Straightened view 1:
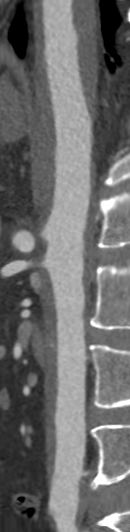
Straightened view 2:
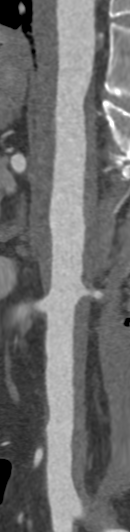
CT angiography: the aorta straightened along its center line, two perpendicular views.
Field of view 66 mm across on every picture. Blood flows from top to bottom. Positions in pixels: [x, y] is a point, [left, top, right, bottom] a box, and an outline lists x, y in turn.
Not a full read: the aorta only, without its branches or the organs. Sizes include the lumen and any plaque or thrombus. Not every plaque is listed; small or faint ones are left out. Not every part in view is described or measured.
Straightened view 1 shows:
Aorta from the descending thoracic part to the abdominal part [29, 0, 97, 304]: non-enhancing thickening of the wall that narrows the lumen, up to about 30 mm wide on this picture. Lumen: outline [43, 0, 71, 0, 71, 23, 77, 40, 77, 70, 91, 133, 90, 190, 81, 256, 84, 297, 61, 302, 55, 301, 51, 276, 41, 263, 48, 247, 48, 241, 41, 234, 54, 205, 57, 146, 44, 53]. Wall thickening: outline [34, 0, 42, 0, 43, 53, 56, 136, 53, 205, 41, 232, 33, 210, 39, 200, 34, 196, 42, 189, 35, 187, 40, 181, 34, 172, 40, 166, 33, 132, 38, 124, 39, 77, 34, 63, 38, 29]; outline [72, 0, 91, 0, 95, 10, 93, 20, 95, 26, 92, 33, 96, 49, 93, 52, 96, 74, 92, 84, 94, 89, 91, 95, 93, 98, 91, 115, 87, 110, 77, 62, 78, 40, 75, 30, 79, 30, 81, 25, 78, 23, 74, 27, 72, 23]; outline [89, 204, 92, 205, 94, 214, 91, 218, 93, 219, 92, 235, 88, 240, 90, 241, 88, 251, 91, 256, 89, 259, 92, 263, 92, 270, 86, 276, 90, 278, 92, 285, 87, 291, 88, 295, 85, 295, 82, 280, 84, 271, 82, 256, 84, 252, 83, 234].
Abdominal aorta outline [88, 298, 81, 481, 87, 487, 76, 507, 83, 509, 80, 528, 57, 531, 43, 436, 43, 348, 53, 345, 41, 345, 48, 341, 42, 313, 55, 312, 56, 305, 41, 305]: single lumen, without aneurysm or stenosis, greatest width here about 20 mm. Lumen: outline [75, 300, 82, 300, 84, 303, 81, 313, 86, 356, 83, 385, 85, 390, 83, 395, 85, 440, 81, 468, 84, 474, 78, 481, 78, 501, 74, 519, 76, 531, 58, 531, 49, 505, 55, 469, 57, 446, 55, 413, 59, 390, 57, 387, 59, 381, 56, 304]. Non-calcified plaque or thrombus: [51, 326]; [52, 380]; [78, 516].
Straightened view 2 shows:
Aorta from the descending thoracic part to the abdominal part outline [35, 0, 95, 1, 91, 96, 97, 212, 88, 303, 43, 299, 40, 286, 34, 224, 39, 222, 30, 216, 41, 167, 32, 142, 39, 135, 33, 119, 41, 82]: non-enhancing wall thickening beside a narrowed lumen, up to about 30 mm wide on this picture. Lumen: [75, 69]. Wall thickening: [46, 35]; [89, 187].
Abdominal aorta outline [42, 299, 87, 304, 75, 303, 74, 310, 89, 317, 81, 481, 94, 509, 82, 508, 75, 531, 54, 531, 49, 515]: no aneurysm, dissection or stenosis, greatest width here about 20 mm. Lumen: [60, 398]. Non-calcified plaque or thrombus: [47, 413]; [79, 397].
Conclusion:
Non-enhancing wall thickening of the descending thoracic aorta and abdominal aorta. Non-calcified plaque or thrombus.